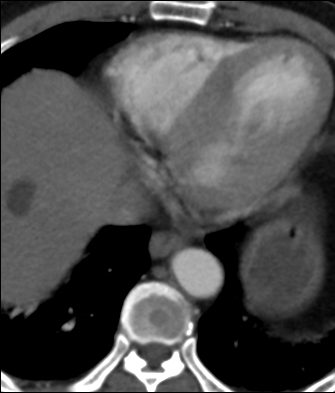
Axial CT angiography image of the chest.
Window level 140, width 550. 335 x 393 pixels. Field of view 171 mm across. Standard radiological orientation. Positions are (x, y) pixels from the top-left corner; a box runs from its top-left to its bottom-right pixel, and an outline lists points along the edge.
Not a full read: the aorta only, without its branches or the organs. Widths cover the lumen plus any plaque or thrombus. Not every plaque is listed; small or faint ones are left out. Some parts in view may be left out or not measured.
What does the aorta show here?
Descending aorta outline (189, 250) (207, 254) (216, 264) (219, 270) (219, 279) (218, 284) (211, 291) (194, 294) (179, 280) (174, 264) (180, 254): normal, 25 x 20 mm. Patent lumen: near 230 HU.